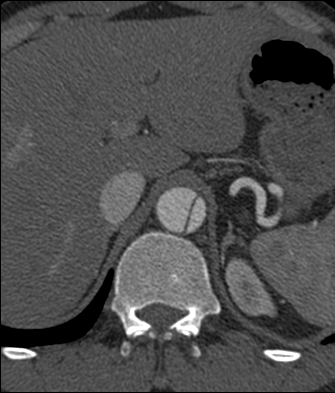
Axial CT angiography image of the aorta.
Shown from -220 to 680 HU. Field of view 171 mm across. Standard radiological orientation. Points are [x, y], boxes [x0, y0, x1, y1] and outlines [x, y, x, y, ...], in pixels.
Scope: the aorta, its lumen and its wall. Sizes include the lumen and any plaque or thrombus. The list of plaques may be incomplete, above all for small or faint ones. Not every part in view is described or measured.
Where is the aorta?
[157, 189, 205, 231].
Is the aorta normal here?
Dissection.
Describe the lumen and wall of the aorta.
True lumen: [198, 211], on the left side, about 320 HU. False lumen: outline [171, 189, 188, 189, 195, 194, 189, 207, 184, 208, 188, 213, 181, 231, 170, 230, 161, 222, 157, 214, 157, 203], along the right wall, near 300 HU.
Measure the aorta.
25 x 22 mm.